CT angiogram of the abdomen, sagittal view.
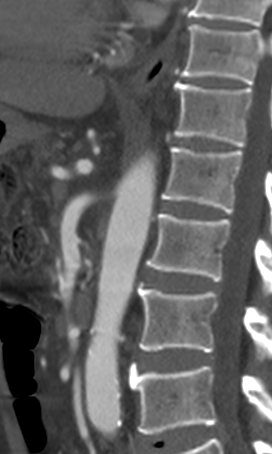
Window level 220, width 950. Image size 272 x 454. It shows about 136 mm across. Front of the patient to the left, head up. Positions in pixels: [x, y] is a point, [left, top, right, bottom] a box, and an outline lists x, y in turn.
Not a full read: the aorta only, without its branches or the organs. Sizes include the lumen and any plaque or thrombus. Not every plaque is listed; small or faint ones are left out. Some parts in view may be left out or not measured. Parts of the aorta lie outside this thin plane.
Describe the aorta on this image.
Abdominal aorta outline [142, 164, 151, 165, 150, 212, 142, 255, 136, 260, 114, 339, 122, 430, 103, 433, 86, 410, 86, 363, 96, 335, 88, 329, 97, 321, 101, 255, 119, 189]: no aneurysm, dissection or stenosis, greatest width here about 18 mm. Calcified plaque: [119, 423].